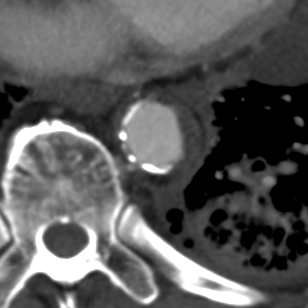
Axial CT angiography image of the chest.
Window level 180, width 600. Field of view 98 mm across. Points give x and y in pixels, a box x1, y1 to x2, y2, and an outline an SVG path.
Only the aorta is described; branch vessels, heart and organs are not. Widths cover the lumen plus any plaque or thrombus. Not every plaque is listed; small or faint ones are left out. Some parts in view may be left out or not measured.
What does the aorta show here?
Descending aorta: x1=118 y1=92 x2=205 y2=183
- finding: non-enhancing wall thickening beside a narrowed lumen
- size: measuring 30 by 27 mm
- contrast-filled lumen: outline M151 103L171 112L180 137V153L164 165L142 163L141 157L128 147V126Z, 40% of the cross-section
- wall thickening: outline M160 98L185 104L199 118L205 132V149L199 164L186 177L171 183L147 181L131 169L132 165H139L144 172L164 174L177 168L175 159L181 153L177 120L171 110L160 105Z, along the left wall
- calcified plaque: (x=122, y=136), along the right anterior wall; (x=132, y=158), along the right posterior wall; (x=150, y=168), on the posterior side